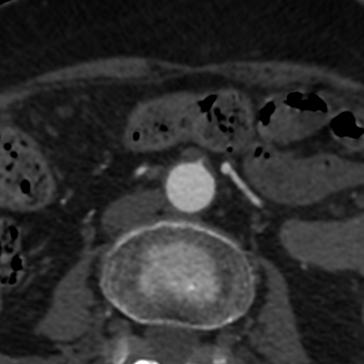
Transverse CT angiography image through the abdomen.
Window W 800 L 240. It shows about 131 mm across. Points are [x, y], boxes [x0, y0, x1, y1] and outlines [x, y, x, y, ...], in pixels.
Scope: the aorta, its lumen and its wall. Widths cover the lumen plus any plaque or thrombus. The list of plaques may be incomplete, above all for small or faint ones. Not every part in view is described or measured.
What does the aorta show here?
Abdominal aorta: [167, 164, 212, 209]
- finding: single lumen, without aneurysm or stenosis
- size: about 17 mm across